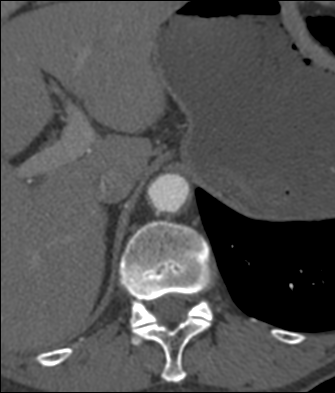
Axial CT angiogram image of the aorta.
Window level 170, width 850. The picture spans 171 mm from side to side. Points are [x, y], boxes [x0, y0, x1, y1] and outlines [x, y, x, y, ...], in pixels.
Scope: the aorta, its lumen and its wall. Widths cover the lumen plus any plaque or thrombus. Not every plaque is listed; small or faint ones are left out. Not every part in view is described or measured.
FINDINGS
Aorta outline [166, 173, 175, 173, 188, 184, 188, 200, 185, 206, 175, 213, 159, 210, 148, 194, 152, 183]: single lumen, without aneurysm or stenosis, measuring 21 by 20 mm. Lumen: about 330 HU.
Summary:
No aneurysm, dissection or stenosis here.